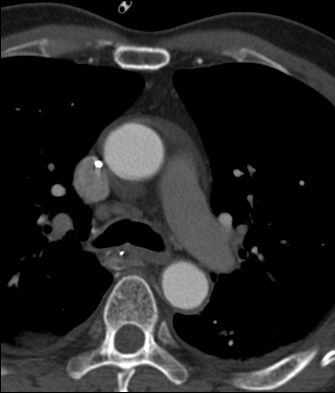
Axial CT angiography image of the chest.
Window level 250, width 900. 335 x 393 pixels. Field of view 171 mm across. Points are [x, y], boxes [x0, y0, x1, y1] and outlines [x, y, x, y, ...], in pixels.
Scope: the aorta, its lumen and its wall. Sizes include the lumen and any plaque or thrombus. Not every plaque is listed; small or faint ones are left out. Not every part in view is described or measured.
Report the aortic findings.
Ascending aorta: [105, 123, 163, 178]
- finding: not aneurysmal, dissected or narrowed
- size: about 30 mm across
Descending aorta: [162, 262, 207, 308]
- finding: not aneurysmal, dissected or narrowed
- size: 25 x 23 mm
- patent lumen: about 380 HU